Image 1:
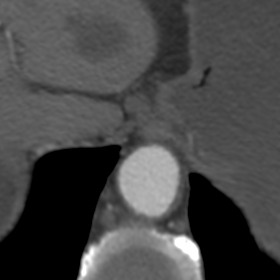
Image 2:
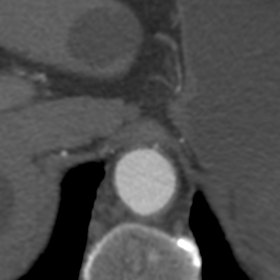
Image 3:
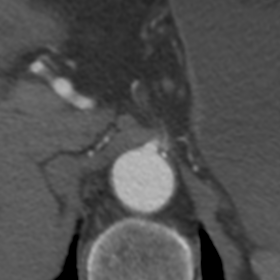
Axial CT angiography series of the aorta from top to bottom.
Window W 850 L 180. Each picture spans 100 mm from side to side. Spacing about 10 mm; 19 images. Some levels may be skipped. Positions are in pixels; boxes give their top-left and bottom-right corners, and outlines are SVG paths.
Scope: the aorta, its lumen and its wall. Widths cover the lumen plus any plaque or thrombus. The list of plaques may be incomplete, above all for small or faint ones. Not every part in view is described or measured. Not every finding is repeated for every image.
Image 1. Aorta x1=119 y1=147 x2=178 y2=217: not aneurysmal, dissected or narrowed, 25 x 21 mm.
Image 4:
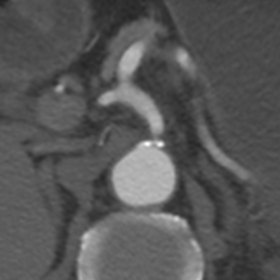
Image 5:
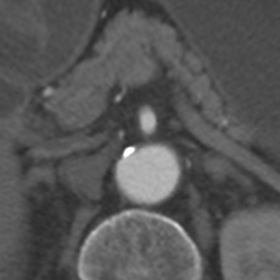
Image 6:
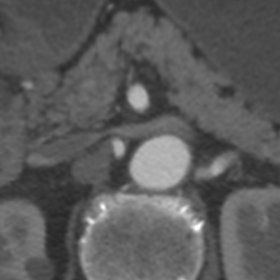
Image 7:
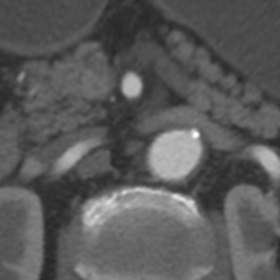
Image 5. Aorta x1=116 y1=145 x2=178 y2=202: single lumen, without aneurysm or stenosis, diameter about 22 mm. Calcified plaque: (x=129, y=150), along the right anterior wall.
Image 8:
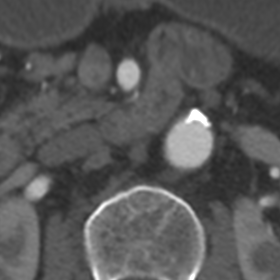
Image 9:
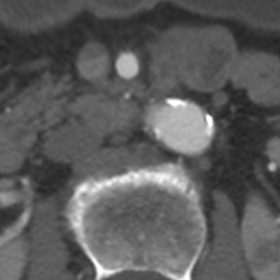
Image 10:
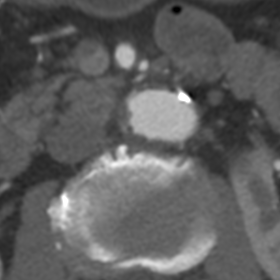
Image 8. Abdominal aorta x1=166 y1=111 x2=212 y2=166: not aneurysmal, dissected or narrowed, short axis about 16 mm (oblique cut). Calcified plaque: (x=195, y=114), on the anterior side.
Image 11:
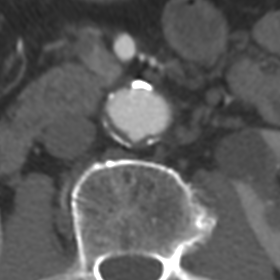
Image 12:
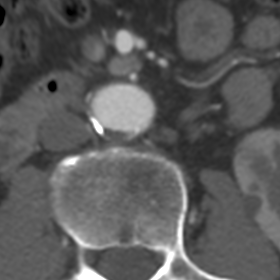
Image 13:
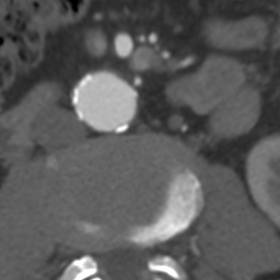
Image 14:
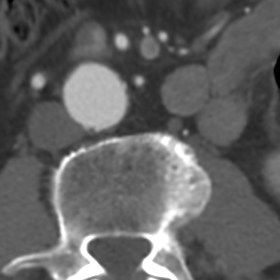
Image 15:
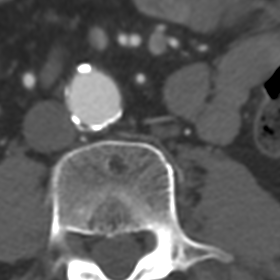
Image 13. Abdominal aorta x1=71 y1=72 x2=135 y2=131: single lumen, without aneurysm or stenosis, 24 x 21 mm. Calcified plaque: (x=75, y=99), on the right side; (x=122, y=128), on the left posterior side.
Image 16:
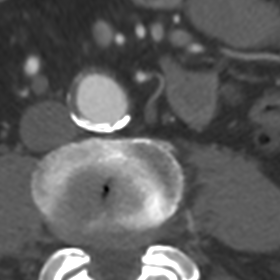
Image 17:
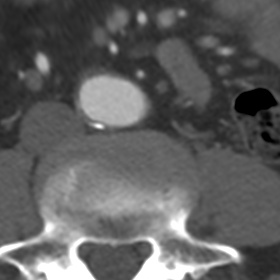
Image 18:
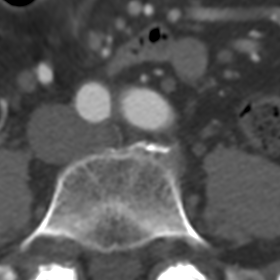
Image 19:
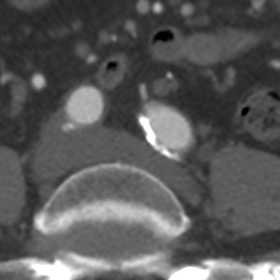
Image 17. Abdominal aorta x1=80 y1=75 x2=145 y2=125: single lumen, without aneurysm or stenosis, about 18 mm wide, cut at a slant. Calcified plaque: (x=98, y=125), along the right posterior wall.
Conclusion:
No aneurysm, dissection or stenosis on these images. Atherosclerosis, with calcified plaque and non-calcified plaque or thrombus.